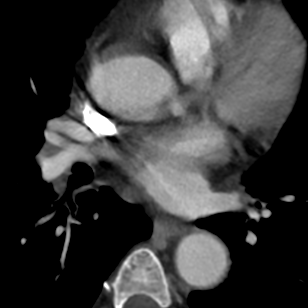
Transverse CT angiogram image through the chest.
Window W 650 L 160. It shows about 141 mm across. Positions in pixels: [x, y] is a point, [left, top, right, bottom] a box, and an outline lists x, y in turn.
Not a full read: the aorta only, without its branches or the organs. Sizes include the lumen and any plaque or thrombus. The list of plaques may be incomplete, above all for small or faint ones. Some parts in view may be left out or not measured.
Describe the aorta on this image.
Proximal ascending aorta: [85, 48, 172, 117]
- finding: single lumen, without dissection or stenosis; this cut does not show the true width
- size: short axis about 31 mm (oblique cut)
- lumen: near 260 HU
Descending thoracic aorta: [177, 234, 225, 285]
- finding: single lumen, without aneurysm or stenosis
- size: measuring 24 by 22 mm
- lumen: about 260 HU